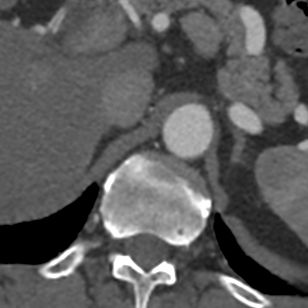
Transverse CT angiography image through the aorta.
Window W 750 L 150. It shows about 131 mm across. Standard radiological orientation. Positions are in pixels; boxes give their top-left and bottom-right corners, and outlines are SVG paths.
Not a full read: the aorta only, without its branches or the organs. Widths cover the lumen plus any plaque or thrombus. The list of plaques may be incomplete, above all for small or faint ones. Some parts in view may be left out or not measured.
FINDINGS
Aorta x1=165 y1=106 x2=210 y2=155: no aneurysm, dissection or stenosis, measuring 22 by 20 mm.
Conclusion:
No aneurysm, dissection or stenosis here.